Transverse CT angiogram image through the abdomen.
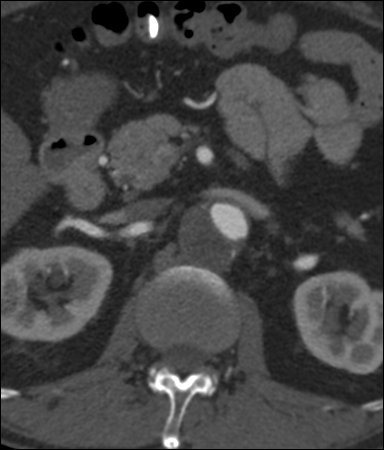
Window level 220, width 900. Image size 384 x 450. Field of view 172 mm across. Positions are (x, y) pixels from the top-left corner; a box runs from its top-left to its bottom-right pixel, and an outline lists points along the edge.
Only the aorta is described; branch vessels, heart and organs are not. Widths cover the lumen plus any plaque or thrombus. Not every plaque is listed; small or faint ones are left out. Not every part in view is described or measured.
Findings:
Abdominal aorta (182, 204)-(246, 269): dissected, with a true and a false lumen, measuring 32 by 27 mm. True lumen: outline (215, 204) (228, 204) (242, 212) (246, 223) (246, 233) (243, 236) (233, 239) (221, 232) (211, 213), on the left anterior side. False lumen: outline (204, 209) (209, 209) (213, 223) (224, 236) (233, 240) (242, 238) (240, 251) (234, 248) (231, 250) (232, 262) (219, 269) (199, 267) (192, 263) (183, 251) (183, 227) (192, 215), on the right posterior side, about 20 HU.
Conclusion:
Dissection of the abdominal aorta.